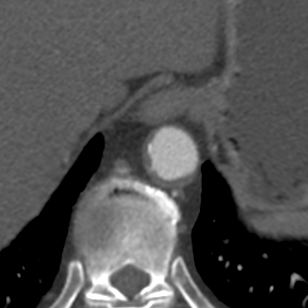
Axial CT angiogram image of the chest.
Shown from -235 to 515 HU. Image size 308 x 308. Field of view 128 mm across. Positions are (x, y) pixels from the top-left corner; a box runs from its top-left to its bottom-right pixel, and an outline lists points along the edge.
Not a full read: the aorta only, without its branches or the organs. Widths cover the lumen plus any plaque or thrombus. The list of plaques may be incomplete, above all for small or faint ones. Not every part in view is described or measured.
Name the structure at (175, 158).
Contrast-filled lumen of the descending aorta.
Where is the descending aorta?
(144, 125)-(196, 182).
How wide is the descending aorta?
Diameter about 23 mm.
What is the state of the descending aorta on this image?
Single lumen, without aneurysm or stenosis.
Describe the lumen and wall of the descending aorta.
Contrast-filled lumen: outline (164, 128) (181, 131) (191, 141) (196, 152) (193, 169) (183, 174) (178, 171) (177, 177) (170, 179) (162, 177) (152, 167) (152, 156) (149, 153) (155, 137), near 280 HU. Non-calcified plaque or thrombus: outline (159, 126) (163, 128) (148, 149) (151, 169) (158, 172) (156, 177) (151, 169) (147, 169) (144, 161) (144, 144) (147, 136), along the right wall.